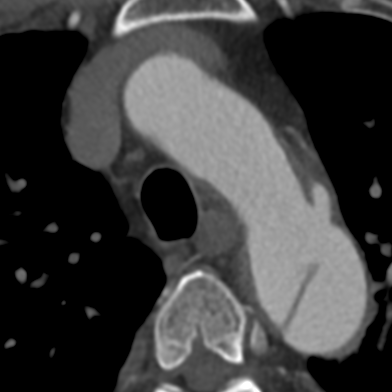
Transverse CT angiography image through the upper chest.
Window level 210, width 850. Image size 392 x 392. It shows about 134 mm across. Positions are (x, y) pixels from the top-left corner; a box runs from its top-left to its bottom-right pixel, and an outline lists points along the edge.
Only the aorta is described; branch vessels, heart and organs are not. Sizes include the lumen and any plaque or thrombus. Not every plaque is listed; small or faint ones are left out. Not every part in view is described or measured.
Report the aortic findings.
Aortic arch outline (157, 55) (188, 59) (245, 100) (269, 126) (297, 182) (326, 193) (328, 219) (356, 250) (365, 283) (360, 322) (339, 347) (323, 353) (296, 349) (261, 319) (237, 278) (237, 262) (249, 236) (245, 221) (220, 190) (133, 125) (125, 107) (127, 83): partly dissected, cut lengthwise, about 38 mm wide. True lumen: outline (157, 55) (188, 59) (212, 81) (245, 100) (269, 126) (305, 201) (310, 206) (315, 203) (314, 187) (328, 197) (331, 227) (281, 325) (270, 319) (257, 296) (247, 243) (249, 227) (239, 211) (155, 137) (139, 131) (127, 113) (129, 79), about 310 HU. False lumen: outline (333, 227) (350, 240) (362, 266) (364, 312) (354, 332) (339, 347) (323, 353) (308, 353) (286, 341) (284, 330) (306, 295) (308, 283) (317, 268) (315, 256), about 310 HU. Non-calcified plaque or thrombus: outline (243, 249) (250, 254) (257, 302) (243, 292) (237, 278) (237, 262); outline (258, 307) (267, 312) (272, 322) (283, 327) (282, 333) (271, 329) (261, 319).